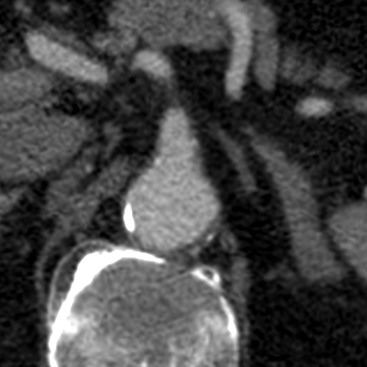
Axial CT angiogram image of the aorta.
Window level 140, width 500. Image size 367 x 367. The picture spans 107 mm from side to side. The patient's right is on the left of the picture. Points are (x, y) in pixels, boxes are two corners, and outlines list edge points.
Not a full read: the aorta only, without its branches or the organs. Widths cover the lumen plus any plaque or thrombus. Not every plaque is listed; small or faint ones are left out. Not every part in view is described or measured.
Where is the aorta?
(123, 166)-(217, 250).
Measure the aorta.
27 x 24 mm.
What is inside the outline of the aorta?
Lumen: near 200 HU. Calcified plaque: (129, 223), on the right side.
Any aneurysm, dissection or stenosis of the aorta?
Mild dilatation; no dissection or stenosis.